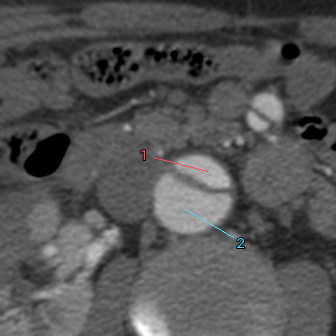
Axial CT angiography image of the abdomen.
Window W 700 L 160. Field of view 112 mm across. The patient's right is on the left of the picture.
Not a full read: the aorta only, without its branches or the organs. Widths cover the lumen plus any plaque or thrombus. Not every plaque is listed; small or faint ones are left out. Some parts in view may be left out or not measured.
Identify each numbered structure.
1. True lumen of the abdominal aorta.
2. False lumen of the abdominal aorta.
Dissection of the abdominal aorta.